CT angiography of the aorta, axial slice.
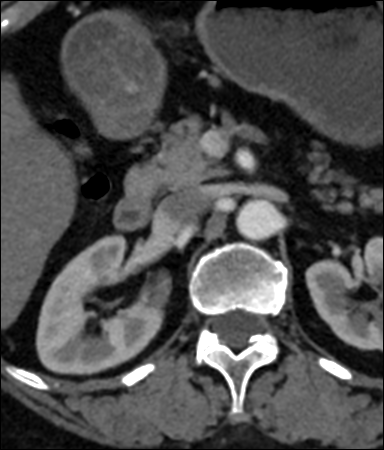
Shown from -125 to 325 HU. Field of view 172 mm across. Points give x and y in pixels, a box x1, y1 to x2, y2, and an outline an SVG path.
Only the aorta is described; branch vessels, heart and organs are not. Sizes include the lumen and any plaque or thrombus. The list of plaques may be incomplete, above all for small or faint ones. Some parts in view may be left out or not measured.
Aorta:
Aorta x1=237 y1=200 x2=279 y2=239: single lumen, without aneurysm or stenosis, diameter about 19 mm. Lumen: about 220 HU.
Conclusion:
No aneurysm, dissection or stenosis here.